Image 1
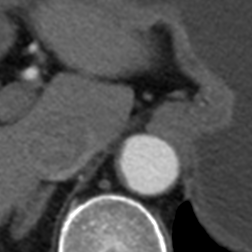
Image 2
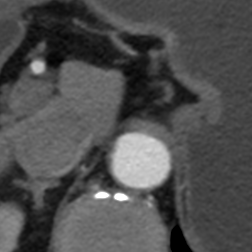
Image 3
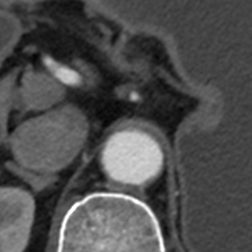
CT angiogram of the aorta, axial stack going downward.
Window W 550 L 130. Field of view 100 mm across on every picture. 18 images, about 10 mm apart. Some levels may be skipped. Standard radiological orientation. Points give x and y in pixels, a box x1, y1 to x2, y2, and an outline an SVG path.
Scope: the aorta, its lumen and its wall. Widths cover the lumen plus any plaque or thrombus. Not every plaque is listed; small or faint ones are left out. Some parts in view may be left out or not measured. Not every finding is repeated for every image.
Image 2. Aorta outline M129 134L150 137L166 151L167 170L158 182L137 187L126 185L116 175L114 154L121 139Z: not aneurysmal, dissected or narrowed, measuring 22 by 21 mm.
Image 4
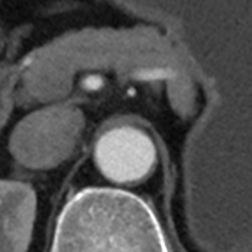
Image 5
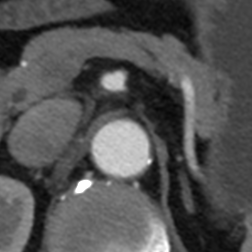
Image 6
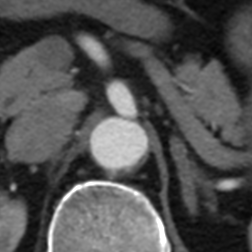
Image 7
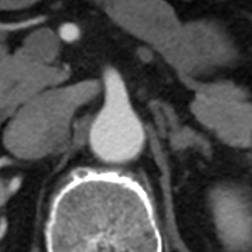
Image 6. Abdominal aorta outline M111 118L134 123L144 134V150L127 166H106L94 154L92 134L102 122Z: single lumen, without aneurysm or stenosis, diameter about 20 mm.
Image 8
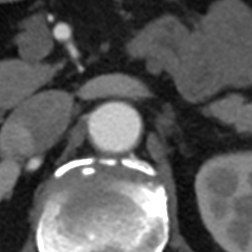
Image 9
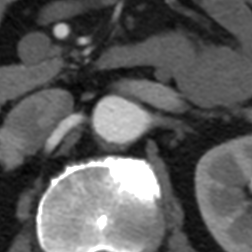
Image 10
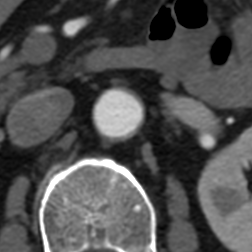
Image 8. Abdominal aorta outline M104 105H123L130 108L139 119L137 136L126 148H104L92 136V117Z: single lumen, without aneurysm or stenosis, about 19 mm across.
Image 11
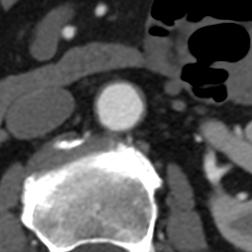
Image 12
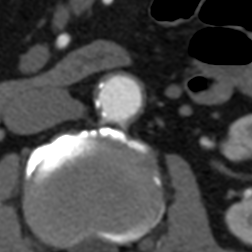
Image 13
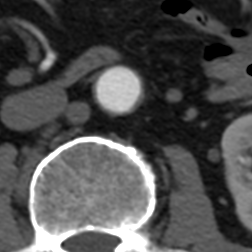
Image 12. Abdominal aorta outline M113 78L130 80L139 92V105L132 114L121 119L106 117L97 107L101 85Z: not aneurysmal, dissected or narrowed, measuring 17 by 16 mm.
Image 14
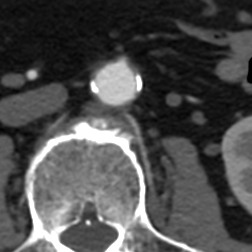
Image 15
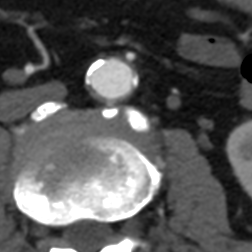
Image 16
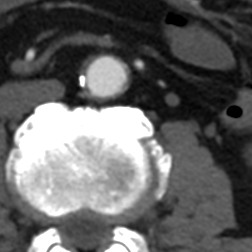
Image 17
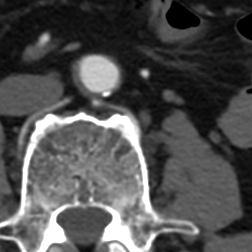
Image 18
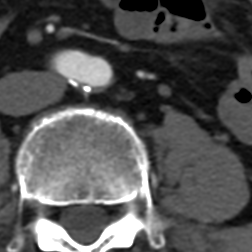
Image 17. Abdominal aorta outline M87 58L104 59L115 68V82L108 90L91 89L82 80V63Z: no aneurysm, dissection or stenosis, measuring 15 by 13 mm.
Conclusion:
No aneurysm, dissection or stenosis on these images. Atherosclerosis, with calcified plaque and non-calcified plaque or thrombus.